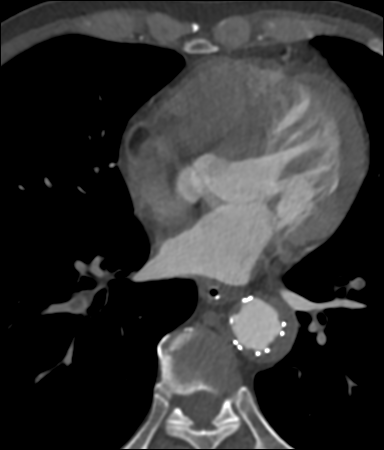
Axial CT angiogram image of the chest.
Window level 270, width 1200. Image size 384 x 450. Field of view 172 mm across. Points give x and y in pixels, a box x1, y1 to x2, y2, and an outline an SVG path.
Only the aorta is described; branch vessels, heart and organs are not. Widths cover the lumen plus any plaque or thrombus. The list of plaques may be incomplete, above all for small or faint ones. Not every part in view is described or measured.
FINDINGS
Descending aorta outline M261 296L281 300L293 311L297 321L293 341L279 356L269 360L249 356L234 342V314L240 303Z: dissected, with a true and a false lumen, about 29 mm across. True lumen: (x=258, y=324), along the right wall. False lumen: (x=250, y=353), on the right posterior side; outline M263 296L281 300L293 311L297 321L293 341L279 356L269 360H259L258 356L267 354L270 351L269 345L278 336L285 335L283 327L287 323L280 319L278 310L264 300Z, on the left side. Bright stent struts ring the lumen.
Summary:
Dissection of the descending aorta.